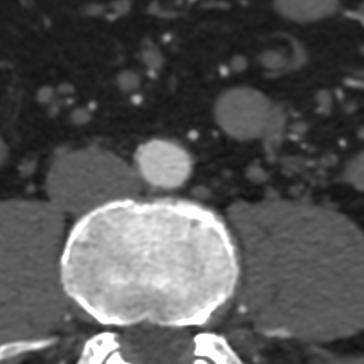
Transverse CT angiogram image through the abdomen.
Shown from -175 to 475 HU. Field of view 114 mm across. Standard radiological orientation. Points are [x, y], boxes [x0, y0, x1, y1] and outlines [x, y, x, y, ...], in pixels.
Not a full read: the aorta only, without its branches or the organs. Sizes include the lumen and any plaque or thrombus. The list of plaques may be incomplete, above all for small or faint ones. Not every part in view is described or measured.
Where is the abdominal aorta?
[136, 141, 188, 187].
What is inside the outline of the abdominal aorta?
Patent lumen: near 290 HU.
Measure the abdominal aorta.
Short axis about 14 mm (oblique cut).
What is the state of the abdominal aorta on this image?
Single lumen, without aneurysm or stenosis.